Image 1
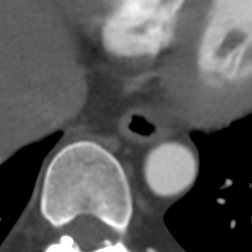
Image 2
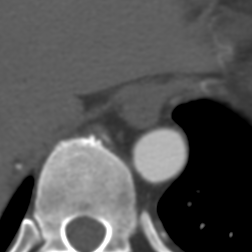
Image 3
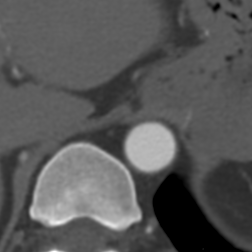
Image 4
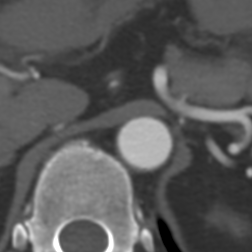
Axial CT angiogram series of the aorta from top to bottom.
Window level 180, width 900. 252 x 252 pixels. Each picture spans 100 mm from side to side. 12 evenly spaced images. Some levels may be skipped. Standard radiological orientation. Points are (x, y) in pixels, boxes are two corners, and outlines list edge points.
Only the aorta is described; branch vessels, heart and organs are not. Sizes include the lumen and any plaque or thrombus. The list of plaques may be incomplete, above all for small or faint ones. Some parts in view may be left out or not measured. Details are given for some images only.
Image 1. Aorta outline (167, 143) (183, 146) (192, 155) (193, 177) (180, 191) (161, 194) (150, 187) (145, 167) (149, 155): no aneurysm, dissection or stenosis, diameter about 20 mm.
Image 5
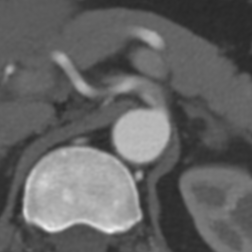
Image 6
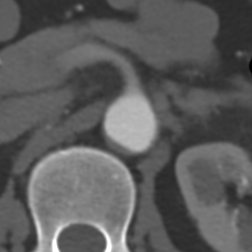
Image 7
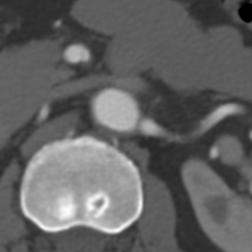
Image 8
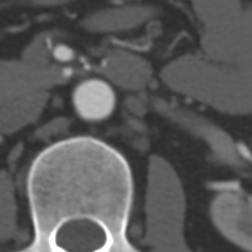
Image 8. Abdominal aorta outline (89, 80) (104, 82) (112, 92) (111, 111) (103, 117) (86, 118) (76, 108) (76, 89): single lumen, without aneurysm or stenosis, 16 x 15 mm.
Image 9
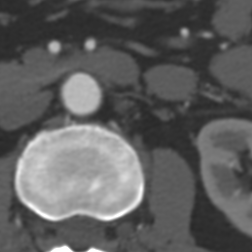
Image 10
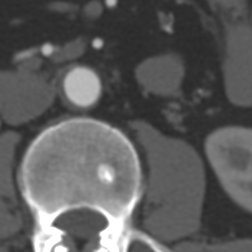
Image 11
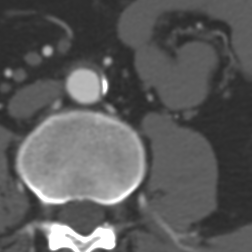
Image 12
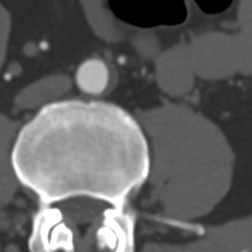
Image 10. Abdominal aorta outline (73, 69) (90, 70) (99, 81) (99, 93) (88, 105) (73, 106) (64, 99) (63, 80): single lumen, without aneurysm or stenosis, 16 x 15 mm.
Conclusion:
No aneurysm, dissection or stenosis on these images. Atherosclerosis, with calcified plaque and non-calcified plaque or thrombus.